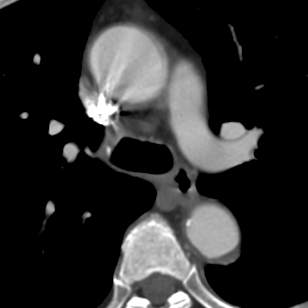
CT angiography of the chest, axial slice.
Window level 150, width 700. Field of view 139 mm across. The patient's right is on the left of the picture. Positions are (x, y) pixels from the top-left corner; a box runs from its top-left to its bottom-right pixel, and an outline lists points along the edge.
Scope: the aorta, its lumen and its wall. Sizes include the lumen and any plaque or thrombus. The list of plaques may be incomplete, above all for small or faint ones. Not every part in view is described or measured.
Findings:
Ascending aorta (90, 27)-(166, 102): single lumen, without aneurysm or stenosis, diameter about 34 mm.
Descending aorta (184, 200)-(239, 263): no aneurysm, dissection or stenosis, about 24 mm wide, cut at a slant. Patent lumen: outline (201, 206) (217, 207) (230, 217) (238, 236) (236, 245) (230, 251) (216, 257) (208, 257) (189, 240) (188, 220) (194, 210), about 280 HU. Non-calcified wall material: outline (188, 243) (193, 244) (208, 258) (216, 258) (233, 249) (238, 251) (238, 255) (227, 263) (209, 263) (200, 258), along the posterior wall, near 40 HU.
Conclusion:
No aneurysm, dissection or stenosis here. Atherosclerosis, with non-calcified plaque or thrombus.